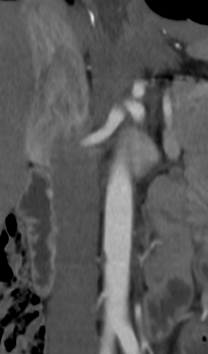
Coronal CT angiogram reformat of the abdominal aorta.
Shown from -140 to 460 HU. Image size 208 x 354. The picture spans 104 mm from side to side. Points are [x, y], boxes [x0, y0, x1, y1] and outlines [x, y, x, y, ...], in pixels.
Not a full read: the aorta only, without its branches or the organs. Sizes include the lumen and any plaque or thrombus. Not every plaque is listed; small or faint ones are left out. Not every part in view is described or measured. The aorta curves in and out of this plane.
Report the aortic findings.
Abdominal aorta outline [117, 159, 124, 159, 130, 184, 129, 258, 124, 310, 125, 322, 133, 335, 105, 335, 107, 325, 106, 199, 107, 187, 114, 167, 117, 165]: single lumen, without aneurysm or stenosis, up to about 12 mm wide on this picture.